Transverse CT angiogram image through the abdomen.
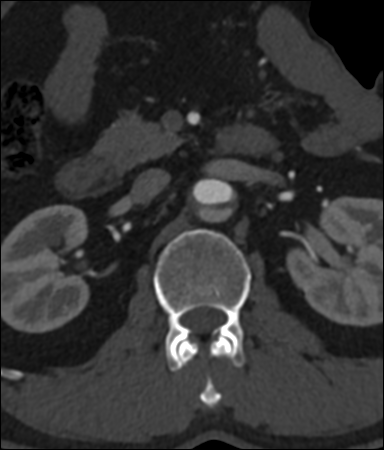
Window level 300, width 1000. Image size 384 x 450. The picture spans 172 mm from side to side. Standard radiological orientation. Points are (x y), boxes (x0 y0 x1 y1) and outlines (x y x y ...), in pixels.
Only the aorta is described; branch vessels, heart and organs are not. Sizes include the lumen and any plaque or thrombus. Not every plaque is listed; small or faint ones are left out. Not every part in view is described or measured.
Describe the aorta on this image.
Abdominal aorta (191 177 236 222): dissection, 21 x 20 mm. True lumen: (205 191), on the anterior side. False lumen: outline (202 209 221 212 230 209 230 213 219 220 205 219 200 214), on the posterior side, about 200 HU. Non-calcified plaque or thrombus: (196 206), on the right side; outline (233 196 236 197 233 209 210 209 212 204 226 203), on the left posterior side.